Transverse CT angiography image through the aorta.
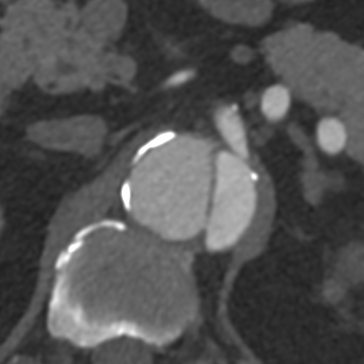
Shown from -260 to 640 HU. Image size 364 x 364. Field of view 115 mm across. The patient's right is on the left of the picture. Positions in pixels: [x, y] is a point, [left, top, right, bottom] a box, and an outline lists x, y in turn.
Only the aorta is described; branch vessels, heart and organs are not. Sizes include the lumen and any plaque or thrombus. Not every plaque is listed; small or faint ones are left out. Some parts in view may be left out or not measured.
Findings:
Aorta outline [160, 131, 173, 131, 216, 144, 235, 142, 248, 150, 248, 159, 259, 172, 259, 189, 251, 223, 233, 245, 207, 249, 177, 243, 161, 237, 124, 209, 119, 190, 132, 170, 132, 157, 143, 142]: dissection, 44 x 36 mm. True lumen: outline [231, 142, 242, 144, 248, 150, 246, 161, 250, 170, 246, 178, 257, 191, 255, 212, 233, 245, 208, 249, 207, 232, 202, 224, 211, 215, 211, 191, 215, 183, 211, 168, 220, 150, 232, 151], along the left wall. False lumen: outline [180, 135, 210, 142, 210, 200, 206, 217, 192, 237, 165, 239, 132, 215, 130, 174, 150, 150, 167, 146], along the right wall, near 260 HU. Non-calcified wall material: [198, 240], on the posterior side, near 40 HU. Calcified plaque: [125, 194], on the right side; [155, 142], along the right anterior wall; [254, 176], along the left wall.
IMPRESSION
Dissection of the aorta. Calcified plaque.